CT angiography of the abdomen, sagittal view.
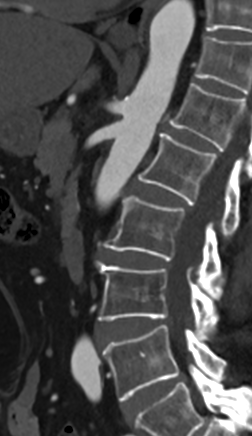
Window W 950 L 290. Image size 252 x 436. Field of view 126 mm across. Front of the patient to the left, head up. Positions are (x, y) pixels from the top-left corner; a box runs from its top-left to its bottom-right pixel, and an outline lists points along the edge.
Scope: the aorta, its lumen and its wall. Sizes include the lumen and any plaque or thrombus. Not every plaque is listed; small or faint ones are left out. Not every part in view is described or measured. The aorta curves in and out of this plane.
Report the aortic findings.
[{"segment": "aorta from the descending thoracic part to the abdominal part", "location": "outline (173, 0) (185, 0) (190, 4) (193, 26) (178, 62) (169, 99) (154, 125) (145, 152) (130, 175) (114, 198) (101, 202) (97, 185) (116, 140) (113, 136) (116, 124) (124, 117) (120, 112) (121, 105) (134, 91) (150, 63) (152, 21)", "finding": "single lumen, without aneurysm or stenosis", "size": "greatest width here about 20 mm"},
{"segment": "abdominal aorta", "location": "outline (81, 340) (88, 340) (99, 360) (96, 369) (100, 378) (103, 379) (101, 385) (83, 385) (73, 372) (72, 356)", "finding": "no aneurysm, dissection or stenosis", "size": "up to about 12 mm wide on this picture"}]